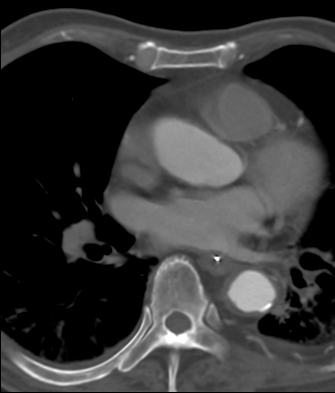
CT angiogram of the chest, axial slice.
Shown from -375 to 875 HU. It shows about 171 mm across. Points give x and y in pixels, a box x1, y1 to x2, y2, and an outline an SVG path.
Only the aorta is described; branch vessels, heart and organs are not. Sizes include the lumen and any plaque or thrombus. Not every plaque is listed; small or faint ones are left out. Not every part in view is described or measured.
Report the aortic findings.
Proximal ascending aorta x1=153 y1=119 x2=244 y2=186: single lumen, without aneurysm or stenosis, seen along its length, about 27 mm in width. Contrast-filled lumen: near 340 HU.
Descending aorta x1=223 y1=263 x2=277 y2=316: single lumen, without aneurysm or stenosis, diameter about 28 mm. Contrast-filled lumen: (x=251, y=291). Non-calcified wall material: (x=236, y=272), along the right anterior wall, about 50 HU. Wall calcification: (x=267, y=306), along the left posterior wall.